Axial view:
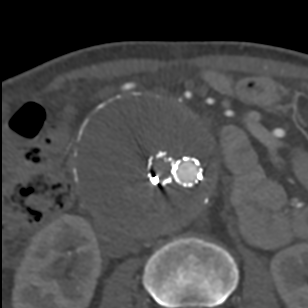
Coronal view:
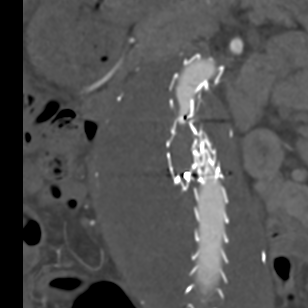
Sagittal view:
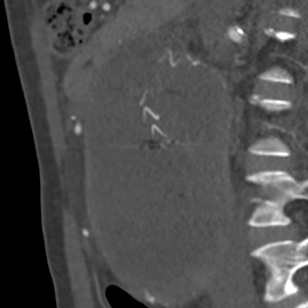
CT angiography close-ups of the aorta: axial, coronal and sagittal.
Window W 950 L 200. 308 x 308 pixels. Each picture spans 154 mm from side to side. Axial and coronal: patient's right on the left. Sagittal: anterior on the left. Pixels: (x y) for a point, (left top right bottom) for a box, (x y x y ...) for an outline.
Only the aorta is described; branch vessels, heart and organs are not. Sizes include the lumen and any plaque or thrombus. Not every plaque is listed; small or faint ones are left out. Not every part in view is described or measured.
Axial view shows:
Abdominal aorta (69 89 219 240): aneurysmal, about 76 mm across. Contrast-filled lumen: outline (189 158 192 163 200 167 200 172 196 175 199 178 188 185 179 184 176 177 177 165 180 161 187 161), on the left side. Non-calcified plaque or thrombus: (112 161), nearly circumferential. A stent is in place; its struts show as bright spots around the lumen.
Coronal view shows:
Abdominal aorta (89 62 277 307): aneurysmal, greatest width here about 73 mm. Contrast-filled lumen: (187 80); (210 233). Non-calcified plaque or thrombus: (145 221). Calcified plaque: (263 257). A stent is in place; its struts show as bright spots around the lumen.
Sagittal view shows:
Abdominal aorta (77 32 233 305): aneurysmal, up to about 72 mm wide on this picture. Non-calcified plaque or thrombus: (160 137); (161 246).
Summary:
Aneurysm of the abdominal aorta. Calcified and non-calcified wall material.